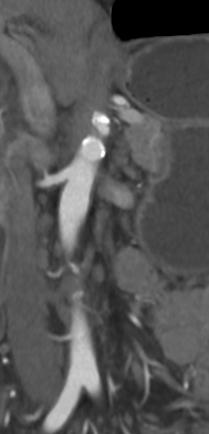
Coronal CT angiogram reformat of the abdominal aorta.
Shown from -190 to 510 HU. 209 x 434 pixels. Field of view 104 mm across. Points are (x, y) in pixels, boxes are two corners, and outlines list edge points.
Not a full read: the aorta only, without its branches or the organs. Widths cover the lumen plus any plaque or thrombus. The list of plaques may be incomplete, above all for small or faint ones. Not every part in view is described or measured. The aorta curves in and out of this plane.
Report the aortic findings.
[{"segment": "abdominal aorta", "location": "outline (88, 134) (95, 134) (104, 143) (106, 153) (93, 163) (95, 169) (89, 190) (88, 205) (75, 232) (74, 243) (71, 248) (66, 248) (62, 240) (59, 214) (62, 192) (67, 183) (64, 176) (66, 167) (79, 155) (81, 139)", "finding": "not aneurysmal, dissected or narrowed", "size": "only partly in this plane", "calcified plaque": "(85, 141); (103, 153)"},
{"segment": "abdominal aorta", "location": "(65, 310)-(99, 386)", "finding": "no aneurysm, dissection or stenosis", "size": "greatest width here about 14 mm"}]